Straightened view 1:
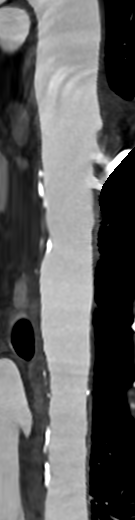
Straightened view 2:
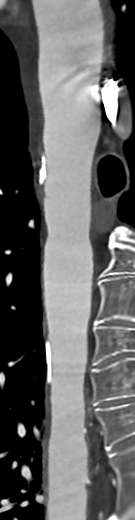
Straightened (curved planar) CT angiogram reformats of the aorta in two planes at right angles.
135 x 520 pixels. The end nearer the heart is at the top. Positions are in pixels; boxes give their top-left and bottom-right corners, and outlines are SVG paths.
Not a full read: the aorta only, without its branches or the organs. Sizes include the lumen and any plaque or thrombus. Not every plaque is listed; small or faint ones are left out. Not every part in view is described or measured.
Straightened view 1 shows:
Aorta from the ascending part to the descending thoracic part x1=28 y1=0 x2=103 y2=519: not aneurysmal, dissected or narrowed. Wall calcification: (x=40, y=187); (x=47, y=435); (x=47, y=466); (x=49, y=244); (x=87, y=391).
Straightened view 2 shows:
Aorta from the ascending part to the descending thoracic part x1=33 y1=0 x2=103 y2=519: not aneurysmal, dissected or narrowed. Wall calcification: (x=43, y=174); (x=48, y=353).
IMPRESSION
No aneurysm, dissection or stenosis here. Calcified plaque.